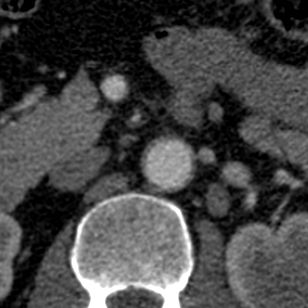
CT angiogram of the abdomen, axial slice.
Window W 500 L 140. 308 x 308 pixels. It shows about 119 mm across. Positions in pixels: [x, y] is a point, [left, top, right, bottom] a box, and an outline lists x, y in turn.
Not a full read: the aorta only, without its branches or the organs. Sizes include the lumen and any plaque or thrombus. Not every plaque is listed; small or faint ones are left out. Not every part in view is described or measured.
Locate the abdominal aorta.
[147, 142, 190, 186].
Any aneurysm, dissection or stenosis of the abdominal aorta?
Not aneurysmal, dissected or narrowed.
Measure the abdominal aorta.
Diameter about 18 mm.
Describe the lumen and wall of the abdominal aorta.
Patent lumen: about 200 HU.